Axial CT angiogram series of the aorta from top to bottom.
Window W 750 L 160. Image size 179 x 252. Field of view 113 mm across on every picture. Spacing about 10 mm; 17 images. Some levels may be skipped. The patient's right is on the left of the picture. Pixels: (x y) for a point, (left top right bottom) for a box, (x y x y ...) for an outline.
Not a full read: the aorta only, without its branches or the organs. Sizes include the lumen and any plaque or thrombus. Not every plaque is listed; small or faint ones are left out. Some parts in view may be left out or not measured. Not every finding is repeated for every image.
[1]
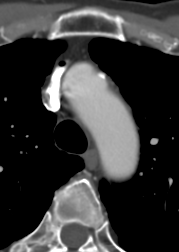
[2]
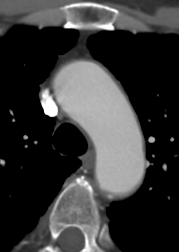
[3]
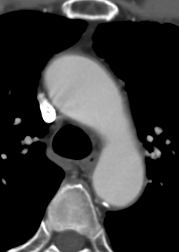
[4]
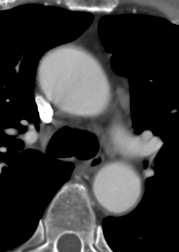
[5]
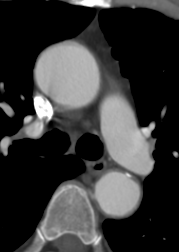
Image 4. Ascending aorta outline (60 48 78 49 92 58 99 66 108 85 108 100 98 113 81 115 64 111 59 107 57 102 53 102 47 96 40 82 40 66 46 56): borderline calibre; not dissected or narrowed, short axis about 37 mm (oblique cut). Descending thoracic aorta outline (111 164 123 164 129 167 139 179 137 198 125 210 114 211 107 209 98 201 94 191 94 181 98 172 105 166): single lumen, without aneurysm or stenosis, about 30 mm across.
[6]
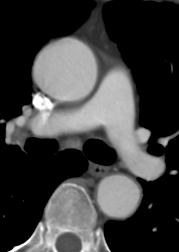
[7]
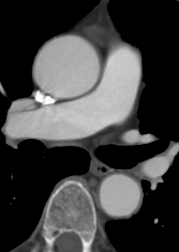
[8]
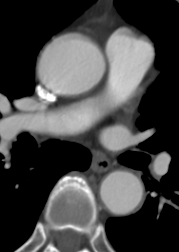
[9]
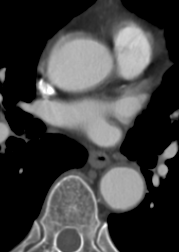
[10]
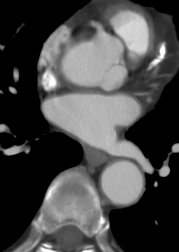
Image 8. Ascending aorta outline (69 34 90 42 98 49 103 60 103 71 100 78 87 90 74 94 54 94 40 78 40 61 48 45): borderline calibre; not dissected or narrowed, diameter about 39 mm. Descending thoracic aorta outline (115 172 132 174 139 181 141 187 139 201 132 209 126 212 112 211 106 206 101 197 102 183 110 174): single lumen, without aneurysm or stenosis, diameter about 26 mm.
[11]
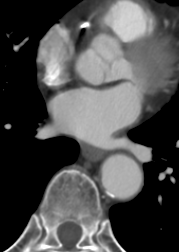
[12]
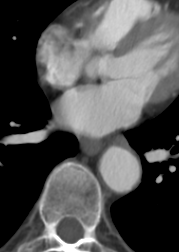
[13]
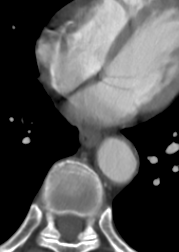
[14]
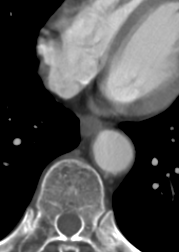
Image 11. Descending thoracic aorta outline (115 155 122 155 132 159 140 173 140 182 137 189 126 197 111 197 100 187 99 176 102 167 110 157): single lumen, without aneurysm or stenosis, about 27 mm across. Calcified plaque: (112 195), on the right posterior side.
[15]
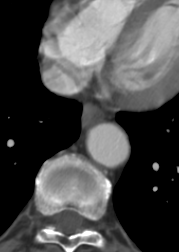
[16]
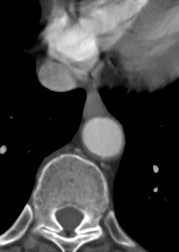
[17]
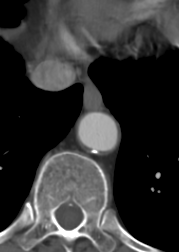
Image 16. Descending thoracic aorta outline (94 118 106 118 118 126 121 145 118 152 111 158 96 158 90 155 84 148 83 130 85 125): single lumen, without aneurysm or stenosis, measuring 28 by 25 mm.
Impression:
Mild dilatation of the ascending aorta and aortic arch, seen from images 2 to 7. No dissection or stenosis on these images. Atherosclerosis, with calcified plaque.